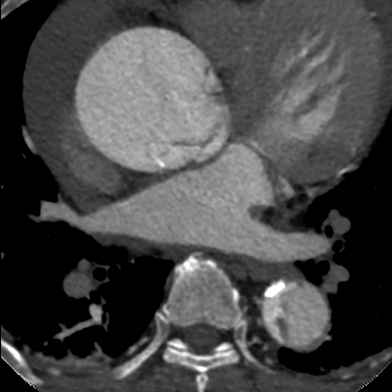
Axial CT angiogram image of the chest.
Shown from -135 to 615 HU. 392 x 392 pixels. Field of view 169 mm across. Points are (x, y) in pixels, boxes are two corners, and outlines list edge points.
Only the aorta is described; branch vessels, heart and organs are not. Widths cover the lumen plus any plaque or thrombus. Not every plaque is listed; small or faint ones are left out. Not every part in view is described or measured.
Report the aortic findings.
[{"segment": "proximal ascending aorta", "location": "(76, 28)-(229, 173)", "finding": "aneurysmal", "size": "67 x 61 mm", "contrast-filled lumen": "about 320 HU", "wall calcification": "(161, 164), along the posterior wall"},
{"segment": "descending aorta", "location": "(261, 279)-(326, 345)", "finding": "dissection", "size": "about 29 mm across", "true lumen": "outline (278, 295) (281, 300) (272, 313) (281, 335) (278, 340) (264, 323) (270, 318) (262, 317) (261, 303) (264, 299), on the right side", "false lumen": "outline (292, 281) (300, 287) (304, 284) (312, 287) (322, 297) (326, 307) (326, 323) (322, 333) (306, 345) (281, 342) (281, 338) (288, 339) (288, 326) (282, 317) (282, 311) (286, 312) (287, 306) (293, 306) (295, 297) (285, 289), on the left side, near 270 HU", "wall calcification": "(271, 292), along the right anterior wall"}]